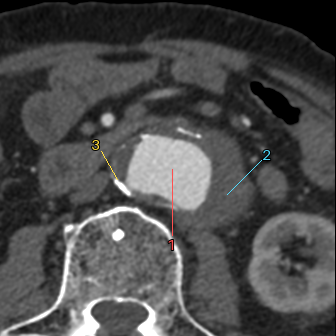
Axial CT angiogram image of the abdomen.
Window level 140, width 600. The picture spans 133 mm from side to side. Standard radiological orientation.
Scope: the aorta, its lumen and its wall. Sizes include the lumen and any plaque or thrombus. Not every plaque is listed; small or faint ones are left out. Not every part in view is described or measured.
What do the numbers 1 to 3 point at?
1. Lumen of the abdominal aorta.
2. Non-calcified plaque or thrombus in the abdominal aorta.
3. Calcified plaque in the abdominal aorta.
Aneurysm of the abdominal aorta. Calcified plaque and non-calcified plaque or thrombus.